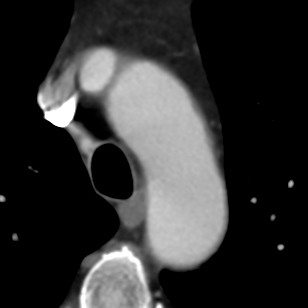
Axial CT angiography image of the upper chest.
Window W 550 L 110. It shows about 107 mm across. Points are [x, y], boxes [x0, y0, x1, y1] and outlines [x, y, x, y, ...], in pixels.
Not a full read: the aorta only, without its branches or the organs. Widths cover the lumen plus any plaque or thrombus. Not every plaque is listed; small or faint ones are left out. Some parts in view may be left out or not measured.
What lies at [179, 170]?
Lumen of the aortic arch.
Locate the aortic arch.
Outline [133, 62, 153, 63, 171, 75, 184, 89, 204, 124, 207, 144, 221, 179, 225, 220, 215, 245, 197, 263, 174, 265, 159, 259, 147, 236, 147, 174, 139, 156, 114, 126, 108, 112, 108, 92, 101, 86, 101, 75, 109, 63, 125, 65].
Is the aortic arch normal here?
No aneurysm, dissection or stenosis.
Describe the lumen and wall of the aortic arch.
Lumen: about 230 HU.
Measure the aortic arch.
Cut lengthwise, about 27 mm wide.